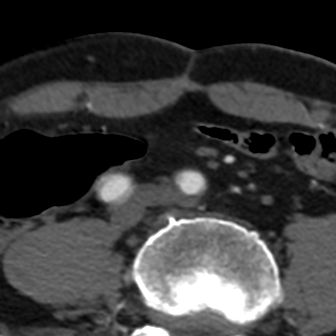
Axial CT angiogram image of the lower abdomen.
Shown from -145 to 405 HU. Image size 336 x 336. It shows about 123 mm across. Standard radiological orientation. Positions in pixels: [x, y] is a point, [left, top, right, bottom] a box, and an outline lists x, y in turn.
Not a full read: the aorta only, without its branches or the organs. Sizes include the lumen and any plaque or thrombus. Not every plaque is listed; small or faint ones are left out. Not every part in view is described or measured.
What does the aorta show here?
Left iliac artery: [186, 176]
- finding: no dissection or stenosis seen